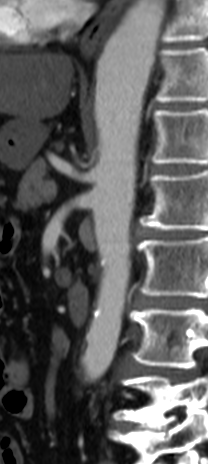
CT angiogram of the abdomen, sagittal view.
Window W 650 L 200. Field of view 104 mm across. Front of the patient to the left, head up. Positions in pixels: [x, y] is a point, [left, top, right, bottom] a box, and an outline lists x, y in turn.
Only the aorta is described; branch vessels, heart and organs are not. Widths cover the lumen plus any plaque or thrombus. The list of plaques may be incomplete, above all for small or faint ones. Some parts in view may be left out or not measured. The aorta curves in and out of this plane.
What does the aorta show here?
Aorta from the descending thoracic part to the abdominal part outline [137, 0, 163, 0, 164, 14, 135, 142, 126, 313, 110, 364, 99, 377, 82, 379, 78, 371, 81, 348, 98, 301, 100, 275, 95, 221, 88, 207, 93, 187, 89, 173, 100, 144, 93, 66, 104, 36]: single lumen, without aneurysm or stenosis, up to about 28 mm wide on this picture. Non-calcified plaque or thrombus: [82, 372]; [85, 346]. Wall calcification: [96, 314].